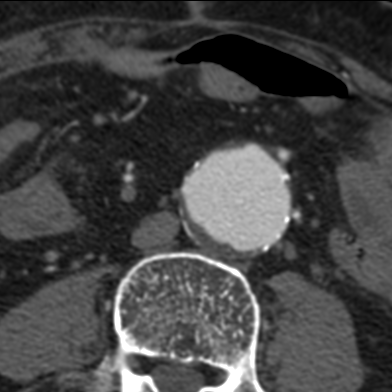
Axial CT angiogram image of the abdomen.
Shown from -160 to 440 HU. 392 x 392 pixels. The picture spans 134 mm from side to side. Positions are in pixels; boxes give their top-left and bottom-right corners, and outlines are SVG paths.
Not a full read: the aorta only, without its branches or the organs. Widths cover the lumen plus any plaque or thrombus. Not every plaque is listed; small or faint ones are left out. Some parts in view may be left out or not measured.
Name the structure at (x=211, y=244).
Non-calcified plaque or thrombus in the abdominal aorta.
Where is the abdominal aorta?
Outline M247 145L259 147L285 173L289 220L265 250L244 258H224L204 250L182 228L178 189L192 163H198L212 153L242 149Z.
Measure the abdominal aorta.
39 x 38 mm.
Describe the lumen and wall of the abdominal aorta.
Contrast-filled lumen: about 250 HU. Non-calcified plaque or thrombus: outline M181 205H185L189 216L214 239L230 243L235 249L245 251L246 256L224 258L204 250L192 238L180 214Z, on the right posterior side. Wall calcification: (x=266, y=247), on the left posterior side; (x=284, y=176), along the left anterior wall.
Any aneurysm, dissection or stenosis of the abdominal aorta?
Aneurysm.